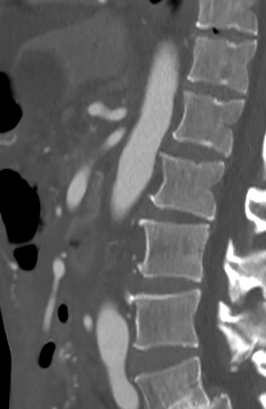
Sagittal CT angiogram reformat of the abdominal aorta.
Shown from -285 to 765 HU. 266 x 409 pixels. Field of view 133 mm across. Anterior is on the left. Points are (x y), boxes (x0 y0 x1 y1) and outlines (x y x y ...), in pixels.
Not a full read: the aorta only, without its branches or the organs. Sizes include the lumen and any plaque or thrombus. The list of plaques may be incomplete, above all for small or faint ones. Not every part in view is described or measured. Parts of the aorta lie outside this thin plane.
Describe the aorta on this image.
Aorta from the diaphragm to the abdominal part outline (162 48 171 48 175 63 175 90 172 96 169 123 153 157 149 179 129 207 123 212 118 212 113 204 113 191 117 181 119 160 141 117 152 68): single lumen, without aneurysm or stenosis, cut off-center by this plane.
Abdominal aorta outline (103 308 113 308 125 322 128 343 123 364 106 364 102 358 98 343 97 323): single lumen, without aneurysm or stenosis, greatest width here about 16 mm.